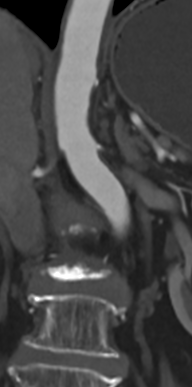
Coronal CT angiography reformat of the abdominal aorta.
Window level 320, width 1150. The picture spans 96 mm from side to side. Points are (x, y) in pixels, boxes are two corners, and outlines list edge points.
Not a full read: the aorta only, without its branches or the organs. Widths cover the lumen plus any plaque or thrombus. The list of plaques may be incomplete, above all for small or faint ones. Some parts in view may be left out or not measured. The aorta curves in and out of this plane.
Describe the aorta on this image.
Aorta from the descending thoracic part to the abdominal part outline (74, 0) (109, 0) (94, 59) (94, 76) (98, 82) (89, 90) (85, 124) (98, 145) (98, 160) (124, 192) (126, 220) (122, 226) (114, 226) (101, 204) (83, 186) (59, 144) (56, 80): single lumen, without aneurysm or stenosis, up to about 18 mm wide on this picture.